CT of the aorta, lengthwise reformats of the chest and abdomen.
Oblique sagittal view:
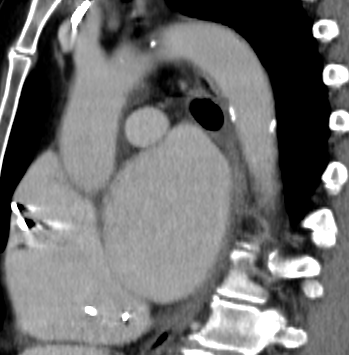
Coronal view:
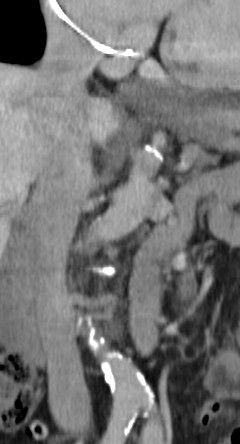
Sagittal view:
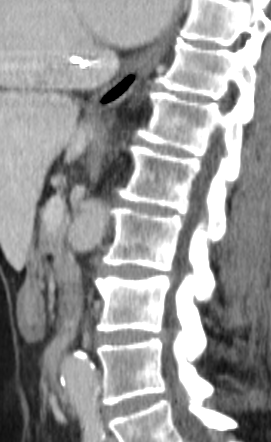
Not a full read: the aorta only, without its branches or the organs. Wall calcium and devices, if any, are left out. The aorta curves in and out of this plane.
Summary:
This is a venous-phase CT. The aortic blood measures about 140 HU. No significant aortic disease.